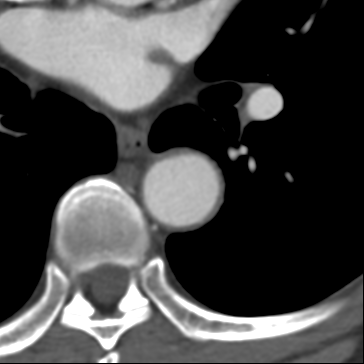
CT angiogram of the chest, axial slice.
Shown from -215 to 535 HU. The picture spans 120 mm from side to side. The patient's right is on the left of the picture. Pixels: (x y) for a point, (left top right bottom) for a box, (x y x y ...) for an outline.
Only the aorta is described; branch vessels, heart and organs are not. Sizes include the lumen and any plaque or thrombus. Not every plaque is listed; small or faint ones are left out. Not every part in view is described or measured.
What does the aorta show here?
Descending thoracic aorta: (146 152 216 224)
- finding: not aneurysmal, dissected or narrowed
- size: 24 x 23 mm
- contrast-filled lumen: near 330 HU